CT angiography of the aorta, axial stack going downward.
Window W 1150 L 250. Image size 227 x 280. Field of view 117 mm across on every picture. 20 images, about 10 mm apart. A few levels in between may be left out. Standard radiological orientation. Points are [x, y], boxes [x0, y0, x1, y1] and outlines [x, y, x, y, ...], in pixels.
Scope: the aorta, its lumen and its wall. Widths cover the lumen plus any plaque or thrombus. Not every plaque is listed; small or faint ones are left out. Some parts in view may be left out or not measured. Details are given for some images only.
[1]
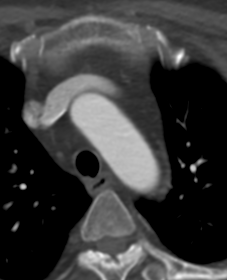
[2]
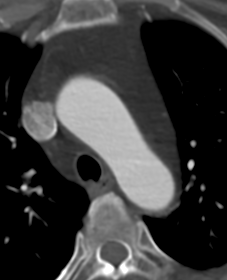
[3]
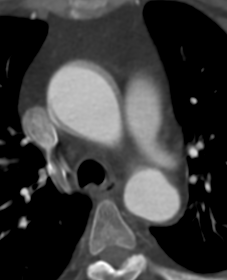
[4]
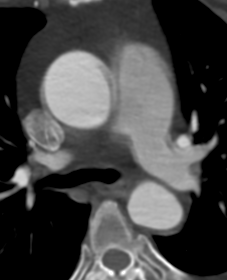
Image 3. Ascending aorta [47, 62, 122, 145]: borderline calibre; not dissected or narrowed, short axis about 36 mm (oblique cut). Descending aorta [125, 168, 179, 221]: single lumen, without aneurysm or stenosis, about 24 mm wide, cut at a slant.
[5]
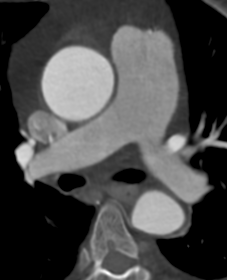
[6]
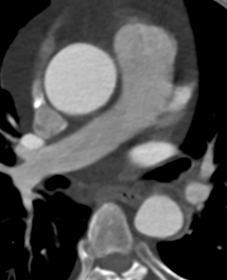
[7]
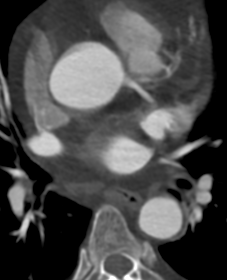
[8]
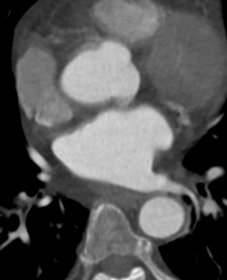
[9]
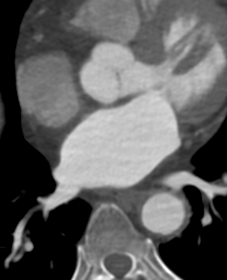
Image 5. Ascending aorta [41, 46, 114, 120]: slightly wide (borderline), with no dissection or stenosis, measuring 39 by 37 mm. Descending aorta [134, 191, 184, 234]: single lumen, without aneurysm or stenosis, 27 x 22 mm.
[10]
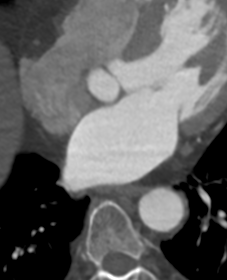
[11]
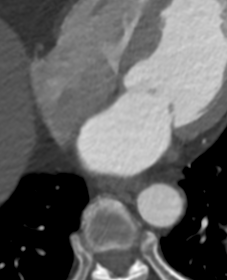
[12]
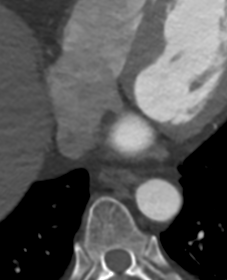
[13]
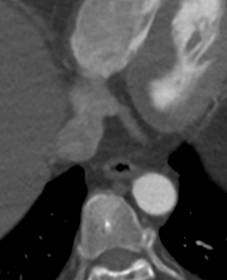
Image 12. Descending aorta [135, 180, 180, 220]: single lumen, without aneurysm or stenosis, measuring 24 by 21 mm.
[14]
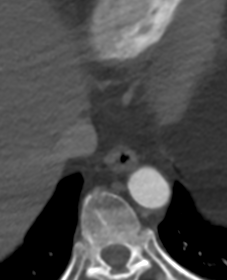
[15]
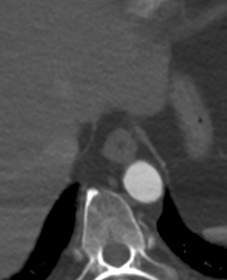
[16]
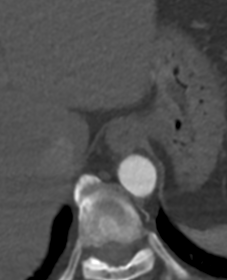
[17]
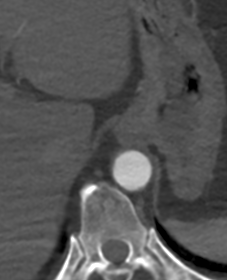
Image 17. Descending aorta [113, 151, 151, 190]: single lumen, without aneurysm or stenosis, diameter about 20 mm.
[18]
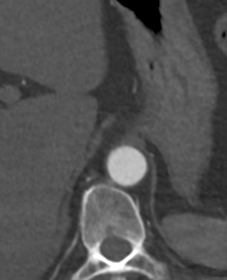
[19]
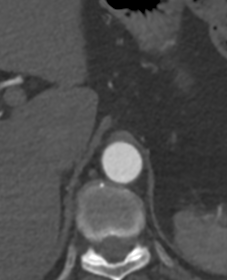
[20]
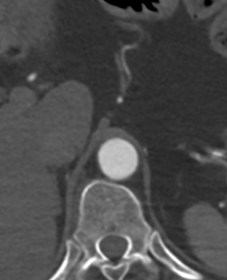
Image 19. Descending aorta [102, 142, 141, 182]: not aneurysmal, dissected or narrowed, measuring 22 by 21 mm.
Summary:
Borderline calibre of the ascending aorta, seen from images 3 to 6. No dissection or stenosis on these images.